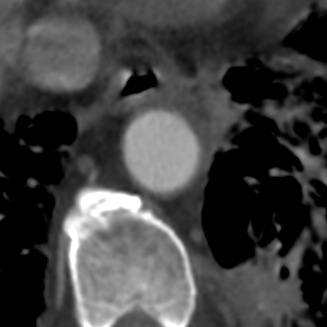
Transverse CT angiography image through the chest.
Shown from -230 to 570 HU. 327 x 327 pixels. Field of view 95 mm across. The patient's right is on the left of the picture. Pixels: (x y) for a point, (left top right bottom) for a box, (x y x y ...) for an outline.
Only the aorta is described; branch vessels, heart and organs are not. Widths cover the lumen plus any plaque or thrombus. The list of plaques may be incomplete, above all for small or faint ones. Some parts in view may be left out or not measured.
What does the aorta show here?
Descending thoracic aorta (128 114 196 188): not aneurysmal, dissected or narrowed, measuring 22 by 20 mm.